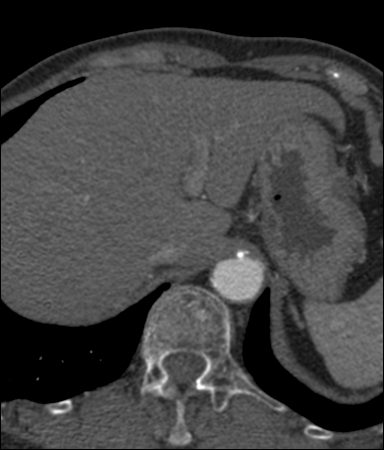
Axial CT angiography image of the aorta.
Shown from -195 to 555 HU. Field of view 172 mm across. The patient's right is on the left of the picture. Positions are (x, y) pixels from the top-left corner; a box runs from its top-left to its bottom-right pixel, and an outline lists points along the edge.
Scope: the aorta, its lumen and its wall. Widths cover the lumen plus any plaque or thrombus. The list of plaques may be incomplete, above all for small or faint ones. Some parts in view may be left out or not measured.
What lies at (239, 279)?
Contrast-filled lumen of the aorta.
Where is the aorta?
(213, 255)-(261, 299).
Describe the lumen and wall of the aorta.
Contrast-filled lumen: near 290 HU. Wall calcification: (240, 255), on the anterior side.
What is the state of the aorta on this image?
Single lumen, without aneurysm or stenosis.
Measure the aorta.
Measuring 22 by 20 mm.